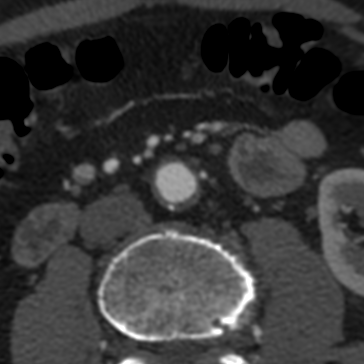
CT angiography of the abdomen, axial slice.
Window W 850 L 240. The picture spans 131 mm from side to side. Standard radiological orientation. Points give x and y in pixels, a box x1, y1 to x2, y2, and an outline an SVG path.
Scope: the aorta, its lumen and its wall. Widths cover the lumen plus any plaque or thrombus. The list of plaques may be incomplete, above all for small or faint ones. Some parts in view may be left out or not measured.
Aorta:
Abdominal aorta outline M167 164H181L194 177L196 198L189 205L169 207L160 194L156 173Z: single lumen, without aneurysm or stenosis, measuring 17 by 14 mm.
Summary:
No aneurysm, dissection or stenosis here.